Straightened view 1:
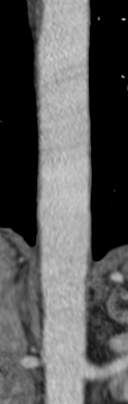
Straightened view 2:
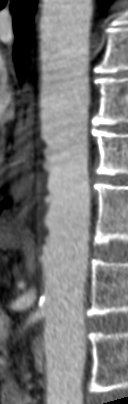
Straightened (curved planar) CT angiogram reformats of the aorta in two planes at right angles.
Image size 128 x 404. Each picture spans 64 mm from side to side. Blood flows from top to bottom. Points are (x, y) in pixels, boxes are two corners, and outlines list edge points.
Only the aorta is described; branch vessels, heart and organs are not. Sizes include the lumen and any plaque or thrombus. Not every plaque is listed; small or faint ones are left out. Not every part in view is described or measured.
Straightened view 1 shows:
Aorta from the descending thoracic part to the abdominal part outline (37, 0) (89, 0) (85, 62) (89, 139) (88, 246) (83, 280) (83, 355) (87, 366) (81, 383) (81, 403) (48, 403) (47, 366) (44, 356) (39, 353) (44, 347) (46, 304) (39, 218) (42, 95) (38, 46) (42, 30) (36, 29) (34, 22) (38, 18): not aneurysmal, dissected or narrowed, up to about 24 mm wide on this picture. Non-calcified plaque or thrombus: outline (37, 0) (42, 0) (44, 4) (42, 25) (38, 29) (34, 22) (38, 18), near 30 HU.
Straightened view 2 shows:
Aorta from the descending thoracic part to the abdominal part outline (38, 0) (91, 0) (82, 403) (46, 403) (45, 305) (36, 302) (45, 292) (45, 276) (36, 249) (38, 200) (33, 175) (38, 172) (34, 139) (42, 136): not aneurysmal, dissected or narrowed, up to about 26 mm wide on this picture. Non-calcified plaque or thrombus: (41, 185). Calcified plaque: (42, 299).
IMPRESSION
No aneurysm, dissection or stenosis here. Atherosclerosis, with calcified plaque and non-calcified plaque or thrombus.